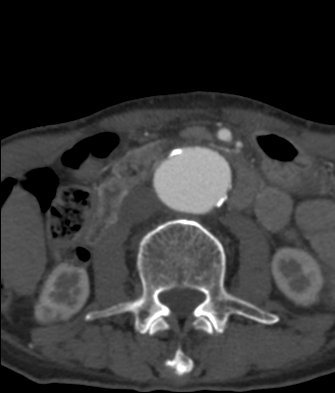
CT angiography of the abdomen, axial slice.
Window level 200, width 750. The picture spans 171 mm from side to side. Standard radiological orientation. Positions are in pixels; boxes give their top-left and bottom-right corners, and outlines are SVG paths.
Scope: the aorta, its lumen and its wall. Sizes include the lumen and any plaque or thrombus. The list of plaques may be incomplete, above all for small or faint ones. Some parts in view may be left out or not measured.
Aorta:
Abdominal aorta x1=153 y1=147 x2=231 y2=213: aneurysm, short axis about 34 mm (oblique cut). Patent lumen: near 340 HU. Wall calcification: (x=176, y=151), along the right anterior wall; (x=220, y=202), along the left posterior wall.
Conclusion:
Aneurysm of the abdominal aorta. Aortic wall calcification.